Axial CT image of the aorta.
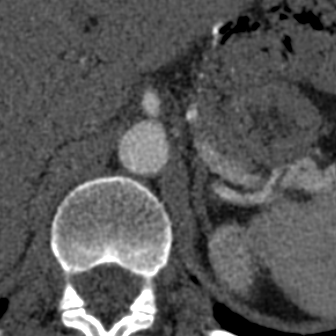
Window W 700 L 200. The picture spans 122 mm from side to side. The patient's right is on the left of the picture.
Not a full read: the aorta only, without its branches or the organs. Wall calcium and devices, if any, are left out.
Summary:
Contrast-enhanced, arterial phase. Attenuation in the aorta is near 280 HU. Normal aorta.